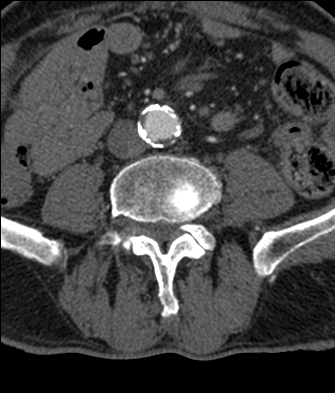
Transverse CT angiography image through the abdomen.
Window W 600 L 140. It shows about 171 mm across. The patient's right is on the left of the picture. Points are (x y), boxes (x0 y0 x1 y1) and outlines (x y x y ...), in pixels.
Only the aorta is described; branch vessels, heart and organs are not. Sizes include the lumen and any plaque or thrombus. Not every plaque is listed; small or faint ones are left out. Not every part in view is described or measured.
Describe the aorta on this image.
Abdominal aorta (138 105 180 147): wall thickened by plaque or thrombus, with at most mild narrowing of the lumen, about 22 mm across. Lumen: outline (153 110 160 110 177 120 178 125 170 137 158 137 156 140 152 140 147 136 148 131 143 127 148 113), 50% of the cross-section, near 250 HU. Wall calcification: (142 133), along the right posterior wall; (155 107), on the anterior side; (177 133), on the left side.